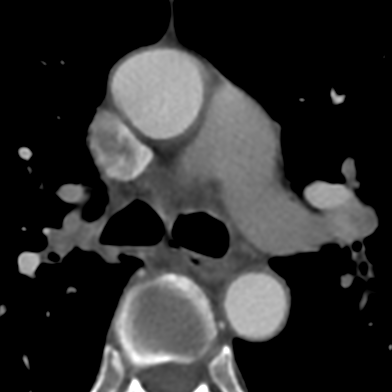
CT angiography of the chest, axial slice.
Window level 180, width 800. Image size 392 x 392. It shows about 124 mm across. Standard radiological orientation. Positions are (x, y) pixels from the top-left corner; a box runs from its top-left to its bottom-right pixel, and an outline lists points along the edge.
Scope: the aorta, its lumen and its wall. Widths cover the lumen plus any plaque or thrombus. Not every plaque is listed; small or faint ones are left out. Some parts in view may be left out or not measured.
Findings:
Ascending aorta (111, 48)-(203, 138): not aneurysmal, dissected or narrowed, about 29 mm across.
Descending thoracic aorta (225, 274)-(285, 338): no aneurysm, dissection or stenosis, 21 x 19 mm.
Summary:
No aneurysm, dissection or stenosis here.